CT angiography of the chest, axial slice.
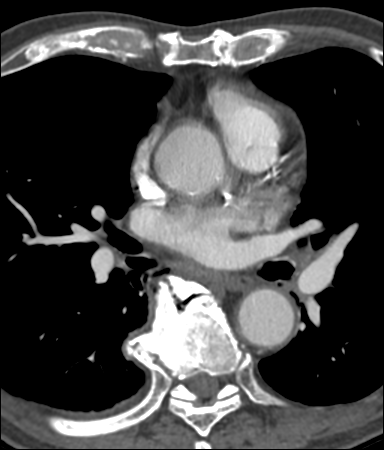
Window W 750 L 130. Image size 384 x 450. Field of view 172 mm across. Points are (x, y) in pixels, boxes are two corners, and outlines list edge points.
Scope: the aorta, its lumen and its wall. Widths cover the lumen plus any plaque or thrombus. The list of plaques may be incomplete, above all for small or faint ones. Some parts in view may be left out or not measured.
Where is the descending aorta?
(234, 288)-(297, 351).
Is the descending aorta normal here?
Single lumen, without aneurysm or stenosis.
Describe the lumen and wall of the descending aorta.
Patent lumen: (266, 318), about 280 HU.
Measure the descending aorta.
29 x 28 mm.